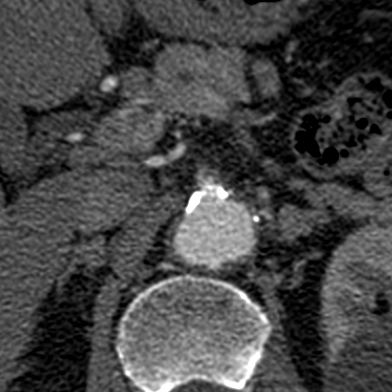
Axial CT angiography image of the aorta.
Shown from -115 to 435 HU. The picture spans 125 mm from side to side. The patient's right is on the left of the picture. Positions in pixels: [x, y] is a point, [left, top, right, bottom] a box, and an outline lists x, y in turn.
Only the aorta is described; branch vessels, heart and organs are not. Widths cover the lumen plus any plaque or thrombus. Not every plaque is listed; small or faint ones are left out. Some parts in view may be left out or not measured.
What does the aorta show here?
Aorta: outline [204, 182, 219, 184, 234, 203, 255, 216, 251, 247, 236, 258, 228, 258, 219, 267, 190, 263, 176, 249, 176, 233, 185, 220, 187, 197]
- finding: wider than usual
- size: about 26 mm across
- lumen: outline [204, 194, 214, 196, 215, 201, 223, 205, 228, 201, 242, 205, 255, 226, 251, 247, 236, 258, 229, 252, 220, 266, 216, 265, 215, 258, 211, 265, 190, 263, 191, 255, 183, 256, 176, 249, 176, 237, 189, 227, 184, 224, 185, 218, 197, 208, 199, 197]
- calcified plaque: [195, 198], on the anterior side; [255, 218], on the left side